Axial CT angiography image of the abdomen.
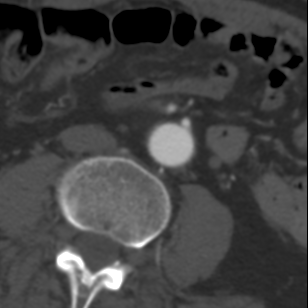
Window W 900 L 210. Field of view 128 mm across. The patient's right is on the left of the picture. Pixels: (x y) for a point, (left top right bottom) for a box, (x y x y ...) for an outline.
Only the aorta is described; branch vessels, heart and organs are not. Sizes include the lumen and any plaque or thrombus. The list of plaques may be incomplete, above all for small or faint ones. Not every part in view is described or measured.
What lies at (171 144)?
Lumen of the abdominal aorta.
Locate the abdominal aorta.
Outline (163 125 184 126 188 130 191 152 180 164 164 164 150 152 150 136).
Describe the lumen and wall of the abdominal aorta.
Lumen: about 390 HU.
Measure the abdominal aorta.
About 17 mm across.
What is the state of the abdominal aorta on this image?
No aneurysm, dissection or stenosis.